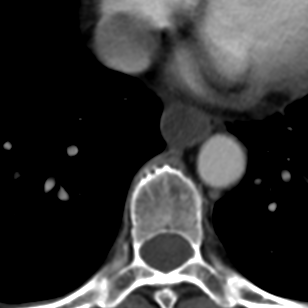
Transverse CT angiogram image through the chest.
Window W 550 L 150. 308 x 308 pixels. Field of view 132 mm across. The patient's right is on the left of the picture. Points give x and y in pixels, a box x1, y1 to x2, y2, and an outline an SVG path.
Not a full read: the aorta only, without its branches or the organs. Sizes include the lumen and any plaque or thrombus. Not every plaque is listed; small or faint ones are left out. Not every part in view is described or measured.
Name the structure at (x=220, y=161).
Lumen of the descending aorta.
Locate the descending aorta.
x1=198 y1=136 x2=244 y2=186.
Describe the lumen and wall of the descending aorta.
Lumen: near 210 HU.
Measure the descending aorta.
About 21 mm across.
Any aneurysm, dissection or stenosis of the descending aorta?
Not aneurysmal, dissected or narrowed.